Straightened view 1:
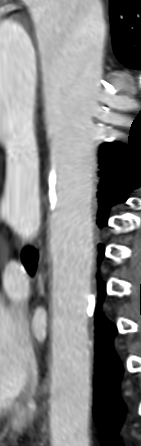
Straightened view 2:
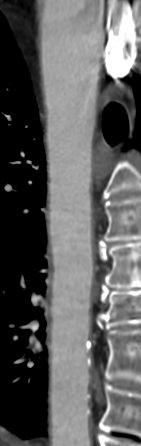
Straightened (curved planar) CT angiography reformats of the aorta in two planes at right angles.
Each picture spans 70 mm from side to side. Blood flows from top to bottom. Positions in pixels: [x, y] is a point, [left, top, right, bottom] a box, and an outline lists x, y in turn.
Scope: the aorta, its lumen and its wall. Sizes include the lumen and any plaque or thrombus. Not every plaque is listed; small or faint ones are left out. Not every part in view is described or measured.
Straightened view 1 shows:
Aorta from the ascending part to the descending thoracic part outline [23, 0, 99, 0, 103, 19, 88, 213, 90, 238, 96, 243, 94, 359, 88, 363, 86, 400, 91, 445, 49, 445, 53, 380, 45, 321, 45, 250, 54, 208, 50, 200, 51, 136, 42, 53, 31, 8]: not aneurysmal, dissected or narrowed, up to about 32 mm wide on this picture. Non-calcified plaque or thrombus: outline [47, 244, 50, 245, 53, 259, 53, 339, 51, 346, 47, 340, 45, 321, 48, 271, 45, 250]; outline [87, 317, 95, 319, 93, 339, 87, 338]; [93, 281]. Calcified plaque: [52, 180]; [91, 305].
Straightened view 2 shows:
Aorta from the ascending part to the descending thoracic part [35, 0, 104, 445]: no aneurysm, dissection or stenosis, greatest width here about 31 mm. Non-calcified plaque or thrombus: [47, 248]; [92, 308]. Calcified plaque: [88, 344]; [88, 361].
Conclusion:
No aneurysm, dissection or stenosis here. Atherosclerosis, with calcified plaque and non-calcified plaque or thrombus.